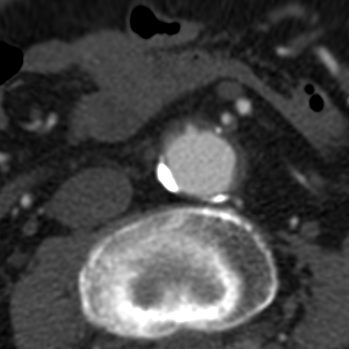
Axial CT angiography image of the abdomen.
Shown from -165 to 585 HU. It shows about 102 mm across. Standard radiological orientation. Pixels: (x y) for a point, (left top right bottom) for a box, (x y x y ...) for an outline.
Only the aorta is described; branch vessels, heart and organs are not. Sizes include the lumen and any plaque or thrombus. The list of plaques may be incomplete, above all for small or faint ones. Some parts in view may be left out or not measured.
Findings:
Abdominal aorta (157 118 246 207): wider than usual, 26 x 26 mm. Lumen: outline (188 125 199 132 213 132 234 153 232 181 221 194 190 195 182 191 166 165 171 139 186 132), about 320 HU. Non-calcified wall material: (181 129), on the right anterior side; outline (197 118 225 125 244 149 244 176 232 195 226 190 233 181 235 153 213 131 199 131 192 124), on the left anterior side. Calcified plaque: (170 185), along the right posterior wall; (219 198), along the posterior wall.
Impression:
Mild dilatation of the abdominal aorta. Atherosclerosis, with calcified plaque and non-calcified plaque or thrombus.